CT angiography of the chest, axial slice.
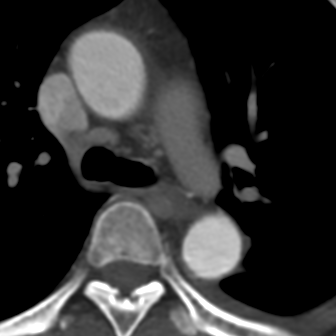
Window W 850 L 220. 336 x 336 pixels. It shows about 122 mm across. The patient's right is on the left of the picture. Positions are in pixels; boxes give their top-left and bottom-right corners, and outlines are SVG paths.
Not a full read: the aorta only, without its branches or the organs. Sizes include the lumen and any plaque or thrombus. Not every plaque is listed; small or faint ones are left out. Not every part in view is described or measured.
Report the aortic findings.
Ascending aorta x1=70 y1=31 x2=143 y2=117: single lumen, without aneurysm or stenosis, about 26 mm wide, cut at a slant. Lumen: about 320 HU.
Descending aorta x1=182 y1=215 x2=240 y2=278: not aneurysmal, dissected or narrowed, 24 x 21 mm. Lumen: about 420 HU.